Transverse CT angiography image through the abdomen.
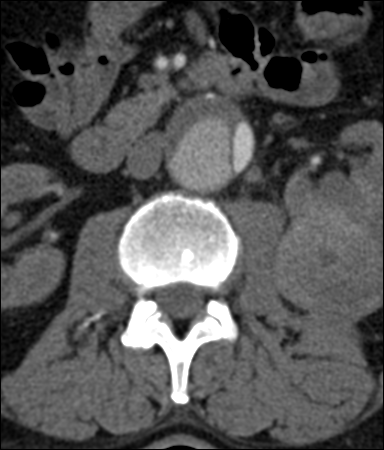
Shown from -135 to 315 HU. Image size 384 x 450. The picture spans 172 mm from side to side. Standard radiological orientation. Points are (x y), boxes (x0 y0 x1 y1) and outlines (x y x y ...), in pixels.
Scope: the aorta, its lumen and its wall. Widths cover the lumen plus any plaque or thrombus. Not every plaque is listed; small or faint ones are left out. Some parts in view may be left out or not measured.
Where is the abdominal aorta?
Outline (213 96 230 101 251 129 251 158 221 185 206 189 190 189 174 176 165 137 171 119 183 107 199 98).
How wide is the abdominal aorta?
42 x 38 mm.
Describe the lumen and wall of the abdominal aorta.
True lumen: (242 146), on the left side. False lumen: (203 150), on the posterior side, about 120 HU. Non-calcified plaque or thrombus: outline (214 96 227 99 239 111 241 120 234 127 234 133 230 134 225 122 216 116 201 119 185 132 177 143 176 152 170 157 165 137 171 119 193 101 199 98 213 99), along the anterior wall, about 30 HU.
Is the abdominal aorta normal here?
Dissection, with two lumens.